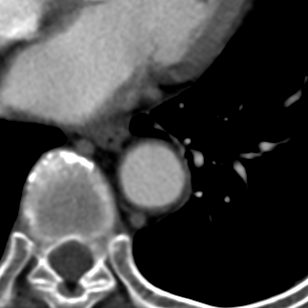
Transverse CT angiogram image through the chest.
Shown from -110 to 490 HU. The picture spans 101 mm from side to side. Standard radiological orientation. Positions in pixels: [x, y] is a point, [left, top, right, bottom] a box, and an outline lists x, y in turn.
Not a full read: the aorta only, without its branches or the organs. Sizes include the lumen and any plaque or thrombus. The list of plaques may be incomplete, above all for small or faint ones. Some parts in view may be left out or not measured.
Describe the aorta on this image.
Descending thoracic aorta [117, 139, 192, 213]: single lumen, without aneurysm or stenosis, measuring 26 by 25 mm. Contrast-filled lumen: [151, 176], near 280 HU. Non-calcified plaque or thrombus: [185, 165], on the left side.